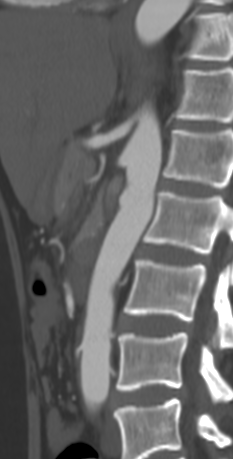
Sagittal CT angiogram reformat of the abdominal aorta.
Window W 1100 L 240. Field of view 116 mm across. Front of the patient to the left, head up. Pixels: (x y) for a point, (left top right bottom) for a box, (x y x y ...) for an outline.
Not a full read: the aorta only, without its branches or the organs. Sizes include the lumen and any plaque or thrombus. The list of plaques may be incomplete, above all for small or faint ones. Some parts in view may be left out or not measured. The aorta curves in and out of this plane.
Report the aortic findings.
Descending thoracic aorta (135 0 192 43): not aneurysmal, dissected or narrowed, greatest width here about 18 mm.
Abdominal aorta outline (141 112 152 112 158 124 160 169 152 213 119 275 120 291 113 304 111 323 109 389 99 409 95 409 83 394 80 374 88 295 100 248 120 208 119 197 126 187 128 141 137 126 137 114): single lumen, without aneurysm or stenosis, greatest width here about 18 mm. Non-calcified wall material: (116 288), near 60 HU.